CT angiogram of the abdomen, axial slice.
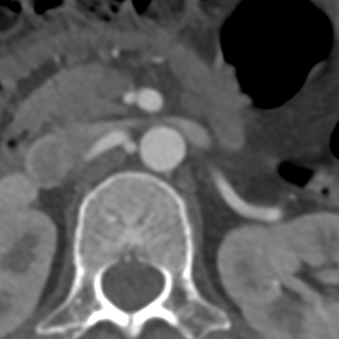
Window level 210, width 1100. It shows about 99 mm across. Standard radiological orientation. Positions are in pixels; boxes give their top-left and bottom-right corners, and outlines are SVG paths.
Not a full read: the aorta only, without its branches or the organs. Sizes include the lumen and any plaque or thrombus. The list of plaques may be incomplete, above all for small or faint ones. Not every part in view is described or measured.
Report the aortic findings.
Abdominal aorta x1=139 y1=127 x2=184 y2=170: normal, measuring 13 by 12 mm.